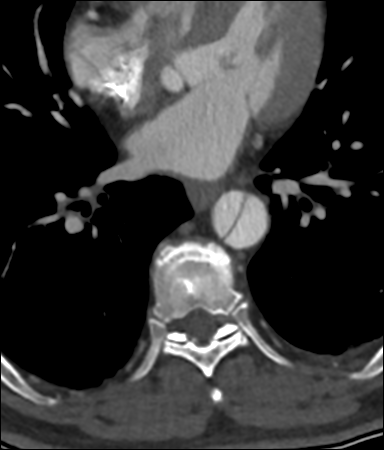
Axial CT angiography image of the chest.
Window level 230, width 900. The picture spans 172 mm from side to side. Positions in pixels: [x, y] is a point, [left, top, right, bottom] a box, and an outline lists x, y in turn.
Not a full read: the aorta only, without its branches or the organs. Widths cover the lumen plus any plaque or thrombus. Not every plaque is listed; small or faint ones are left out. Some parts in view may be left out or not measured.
Aorta:
Descending aorta [212, 191, 267, 248]: dissected, with a true and a false lumen, about 26 mm across. True lumen: outline [229, 191, 245, 192, 248, 198, 222, 236, 219, 236, 213, 227, 212, 210, 221, 195], on the right anterior side. False lumen: outline [251, 195, 264, 204, 267, 214, 266, 230, 256, 243, 245, 248, 233, 248, 224, 241, 223, 236], along the left posterior wall, near 430 HU.
Impression:
Dissection of the descending aorta.